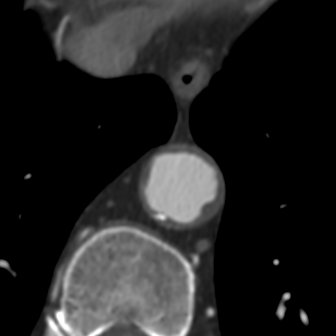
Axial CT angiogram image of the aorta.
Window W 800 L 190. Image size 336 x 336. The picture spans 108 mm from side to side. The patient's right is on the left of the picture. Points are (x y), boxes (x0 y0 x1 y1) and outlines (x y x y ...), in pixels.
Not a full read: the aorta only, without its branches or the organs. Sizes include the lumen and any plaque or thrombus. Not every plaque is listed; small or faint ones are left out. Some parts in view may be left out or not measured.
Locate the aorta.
(140 147 221 225).
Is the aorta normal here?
No aneurysm, dissection or stenosis.
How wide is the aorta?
27 x 25 mm.
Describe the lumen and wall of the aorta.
Lumen: (180 185), about 340 HU. Non-calcified plaque or thrombus: (146 174), on the right anterior side; outline (217 185 221 186 219 201 206 219 197 221 201 208 213 200), on the left posterior side. Calcified plaque: (162 217), on the right posterior side.